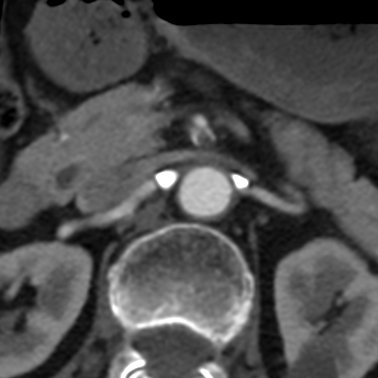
CT angiography of the abdomen, axial slice.
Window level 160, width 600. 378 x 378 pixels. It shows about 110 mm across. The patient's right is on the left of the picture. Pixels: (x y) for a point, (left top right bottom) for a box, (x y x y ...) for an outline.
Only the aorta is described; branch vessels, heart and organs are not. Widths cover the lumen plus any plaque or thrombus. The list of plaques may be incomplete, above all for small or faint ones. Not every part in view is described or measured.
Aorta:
Abdominal aorta (181 168 231 215): not aneurysmal, dissected or narrowed, measuring 15 by 14 mm.
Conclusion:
No aneurysm, dissection or stenosis here.